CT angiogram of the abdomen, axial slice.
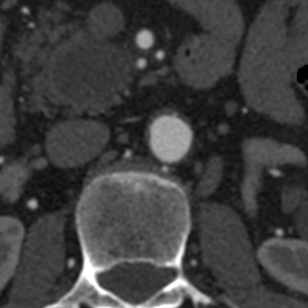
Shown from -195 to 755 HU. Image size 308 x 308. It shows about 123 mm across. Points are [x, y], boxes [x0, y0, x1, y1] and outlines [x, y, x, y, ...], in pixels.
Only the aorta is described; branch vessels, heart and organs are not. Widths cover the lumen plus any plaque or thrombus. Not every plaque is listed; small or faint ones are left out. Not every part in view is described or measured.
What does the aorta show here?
Abdominal aorta: outline [156, 110, 177, 113, 189, 132, 187, 147, 175, 159, 163, 159, 144, 136, 144, 122]
- finding: single lumen, without aneurysm or stenosis
- size: measuring 21 by 17 mm
- contrast-filled lumen: outline [165, 116, 179, 120, 189, 132, 187, 147, 175, 159, 163, 159, 153, 149, 151, 142, 155, 121], near 410 HU
- non-calcified plaque or thrombus: [151, 119], along the right anterior wall